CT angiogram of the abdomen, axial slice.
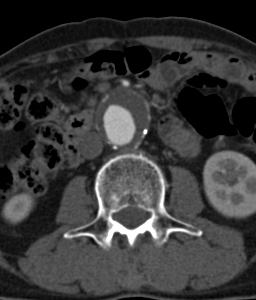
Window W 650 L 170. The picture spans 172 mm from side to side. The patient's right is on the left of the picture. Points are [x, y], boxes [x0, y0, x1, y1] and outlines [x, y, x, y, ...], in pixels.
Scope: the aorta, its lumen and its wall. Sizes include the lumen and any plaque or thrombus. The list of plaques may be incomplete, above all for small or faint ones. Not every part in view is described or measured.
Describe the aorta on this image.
Abdominal aorta outline [119, 89, 127, 89, 136, 92, 148, 104, 150, 112, 149, 124, 146, 133, 136, 147, 129, 145, 114, 147, 99, 135, 95, 127, 96, 112, 101, 99, 106, 94]: aneurysmal dilatation, measuring 40 by 37 mm. Contrast-filled lumen: [119, 125], on the right posterior side. Non-calcified plaque or thrombus: outline [119, 89, 139, 94, 150, 112, 148, 127, 143, 128, 140, 137, 127, 145, 124, 144, 132, 138, 135, 125, 126, 109, 110, 105, 103, 115, 104, 128, 110, 143, 99, 135, 99, 127, 95, 122, 99, 103, 103, 102, 110, 92]. Wall calcification: [145, 131], along the left posterior wall.